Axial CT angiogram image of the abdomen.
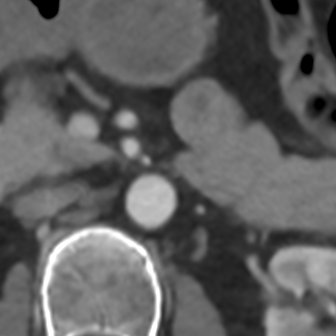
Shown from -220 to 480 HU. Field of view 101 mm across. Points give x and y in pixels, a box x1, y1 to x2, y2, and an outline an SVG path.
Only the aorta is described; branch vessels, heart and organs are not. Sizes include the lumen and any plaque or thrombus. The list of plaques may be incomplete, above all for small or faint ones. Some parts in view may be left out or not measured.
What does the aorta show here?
[{"segment": "abdominal aorta", "location": "x1=128 y1=177 x2=174 y2=225", "finding": "no aneurysm, dissection or stenosis", "size": "measuring 15 by 14 mm", "contrast-filled lumen": "near 300 HU"}]